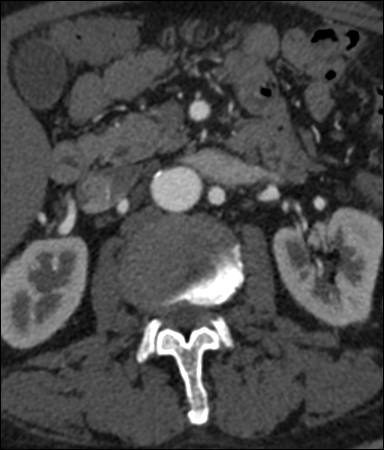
Axial CT angiogram image of the abdomen.
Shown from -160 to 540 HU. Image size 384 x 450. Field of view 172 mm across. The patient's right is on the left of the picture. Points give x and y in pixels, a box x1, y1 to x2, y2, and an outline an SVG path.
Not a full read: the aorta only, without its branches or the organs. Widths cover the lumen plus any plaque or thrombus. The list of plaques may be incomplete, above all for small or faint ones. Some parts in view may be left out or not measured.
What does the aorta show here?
Abdominal aorta: x1=152 y1=167 x2=201 y2=212
- finding: no aneurysm, dissection or stenosis
- size: about 22 mm across
- calcified plaque: (x=158, y=174), on the right anterior side